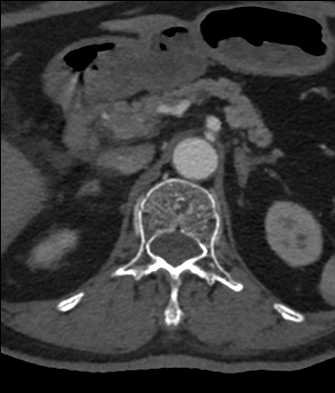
Axial CT angiography image of the abdomen.
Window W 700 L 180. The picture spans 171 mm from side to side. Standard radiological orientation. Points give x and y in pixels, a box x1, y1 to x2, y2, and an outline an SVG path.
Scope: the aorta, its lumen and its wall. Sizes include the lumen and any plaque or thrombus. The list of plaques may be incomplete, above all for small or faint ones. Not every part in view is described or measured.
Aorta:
Abdominal aorta outline M187 139L203 140L214 151L215 167L206 176L187 177L177 168L174 162V151Z: single lumen, without aneurysm or stenosis, diameter about 21 mm. Contrast-filled lumen: near 270 HU.
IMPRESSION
No aneurysm, dissection or stenosis here.